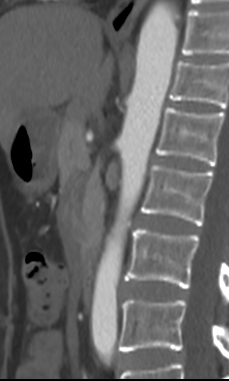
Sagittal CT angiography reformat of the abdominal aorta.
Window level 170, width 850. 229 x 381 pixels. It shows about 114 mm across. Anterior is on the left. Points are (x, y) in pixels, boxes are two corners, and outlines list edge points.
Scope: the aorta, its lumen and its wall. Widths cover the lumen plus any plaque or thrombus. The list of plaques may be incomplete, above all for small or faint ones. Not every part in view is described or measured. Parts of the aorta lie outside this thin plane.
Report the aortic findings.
Aorta from the descending thoracic part to the abdominal part: outline (158, 0) (173, 0) (178, 5) (179, 32) (175, 36) (168, 82) (158, 109) (156, 127) (146, 154) (138, 192) (126, 217) (120, 217) (124, 186) (121, 136) (128, 114) (130, 96) (133, 94) (137, 79) (141, 33) (153, 8) (158, 5)
- finding: single lumen, without aneurysm or stenosis
- size: up to about 18 mm wide on this picture
Abdominal aorta: (93, 236)-(121, 345)
- finding: no aneurysm, dissection or stenosis
- size: cut off-center by this plane